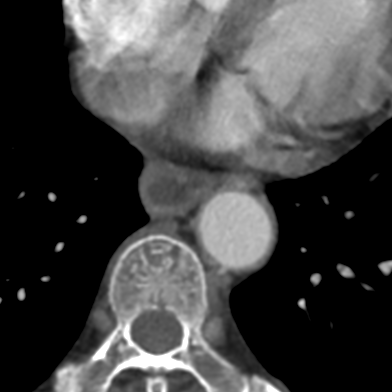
Axial CT angiogram image of the chest.
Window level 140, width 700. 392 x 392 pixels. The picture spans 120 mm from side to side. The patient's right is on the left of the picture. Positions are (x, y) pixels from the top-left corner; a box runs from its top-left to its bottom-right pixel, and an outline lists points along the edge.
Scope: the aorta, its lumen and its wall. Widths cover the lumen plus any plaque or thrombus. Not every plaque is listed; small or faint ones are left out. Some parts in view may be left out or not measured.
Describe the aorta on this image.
Descending thoracic aorta: (196, 192)-(278, 274)
- finding: single lumen, without aneurysm or stenosis
- size: about 26 mm across
- patent lumen: (235, 229), about 290 HU
- non-calcified plaque or thrombus: outline (258, 197) (272, 207) (278, 223) (276, 252) (252, 272) (222, 274) (214, 265) (216, 262) (236, 269) (251, 265) (266, 252) (270, 221) (257, 202), along the left posterior wall